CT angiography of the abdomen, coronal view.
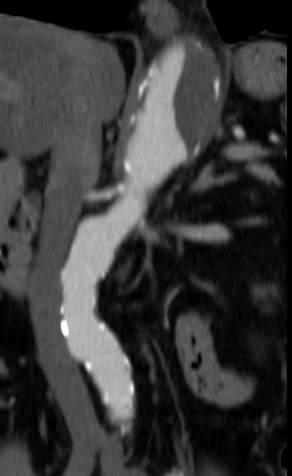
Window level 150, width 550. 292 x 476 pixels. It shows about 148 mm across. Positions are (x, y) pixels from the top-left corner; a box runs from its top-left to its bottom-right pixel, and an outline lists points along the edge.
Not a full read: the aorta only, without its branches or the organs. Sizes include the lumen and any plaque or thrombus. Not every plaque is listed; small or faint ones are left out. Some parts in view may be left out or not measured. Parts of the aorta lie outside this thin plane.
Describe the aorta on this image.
Aorta from the diaphragm to the abdominal part outline (183, 43) (205, 45) (201, 48) (208, 55) (220, 58) (216, 69) (221, 70) (225, 86) (217, 88) (220, 100) (208, 142) (194, 146) (194, 153) (169, 170) (125, 171) (122, 162) (136, 132) (129, 119) (139, 113) (142, 101) (137, 89) (158, 55) (174, 49) (168, 45): aneurysm, only partly in this plane. Contrast-filled lumen: outline (174, 48) (180, 49) (184, 55) (174, 86) (171, 106) (174, 127) (184, 145) (185, 158) (173, 163) (169, 170) (129, 170) (125, 159) (129, 142) (136, 132) (137, 117) (145, 108) (151, 66) (155, 65) (157, 69) (161, 67) (165, 57). Non-calcified plaque or thrombus: (142, 105); (160, 60); outline (183, 43) (190, 43) (197, 50) (217, 57) (216, 69) (221, 71) (222, 77) (221, 86) (216, 77) (212, 80) (212, 98) (220, 100) (212, 133) (207, 143) (195, 143) (189, 153) (175, 127) (172, 106) (185, 56) (180, 47).
Abdominal aorta outline (123, 183) (155, 196) (115, 245) (107, 269) (94, 285) (98, 291) (96, 320) (112, 334) (132, 379) (129, 427) (112, 422) (112, 408) (101, 399) (94, 375) (69, 350) (60, 311) (60, 275) (79, 226) (88, 218) (106, 216) (117, 202) (107, 191): no aneurysm, dissection or stenosis, up to about 21 mm wide on this picture. Non-calcified plaque or thrombus: (96, 312); (148, 198). Wall calcification: (64, 327); (88, 366); (101, 327); (131, 388).